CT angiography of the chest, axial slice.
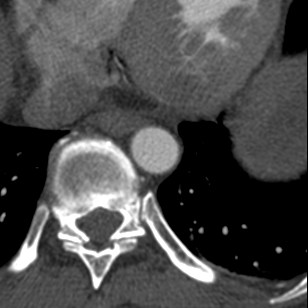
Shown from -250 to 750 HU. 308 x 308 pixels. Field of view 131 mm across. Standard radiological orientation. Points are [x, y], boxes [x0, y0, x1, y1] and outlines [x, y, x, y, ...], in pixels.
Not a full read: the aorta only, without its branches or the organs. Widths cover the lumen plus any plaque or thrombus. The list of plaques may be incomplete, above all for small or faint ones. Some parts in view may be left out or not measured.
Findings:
Descending aorta [133, 128, 176, 172]: single lumen, without aneurysm or stenosis, diameter about 19 mm. Lumen: about 400 HU.
IMPRESSION
No aneurysm, dissection or stenosis here.